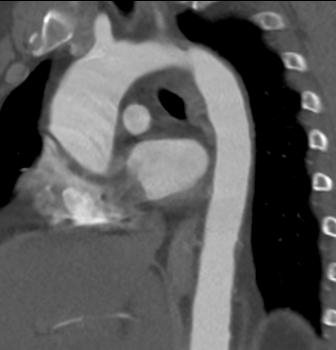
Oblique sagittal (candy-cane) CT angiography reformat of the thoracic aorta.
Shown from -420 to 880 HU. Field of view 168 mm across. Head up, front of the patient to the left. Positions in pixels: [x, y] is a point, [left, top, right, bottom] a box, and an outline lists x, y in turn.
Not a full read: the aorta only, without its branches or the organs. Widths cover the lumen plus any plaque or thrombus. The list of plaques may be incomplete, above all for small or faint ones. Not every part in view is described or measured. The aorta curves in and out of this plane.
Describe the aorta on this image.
Aorta from the ascending part to the diaphragm: outline [96, 33, 135, 44, 161, 33, 204, 47, 239, 88, 250, 167, 237, 232, 241, 250, 233, 261, 228, 349, 190, 349, 217, 152, 191, 67, 166, 65, 129, 84, 117, 105, 111, 151, 66, 151, 48, 128, 60, 83, 92, 48]
- finding: not aneurysmal, dissected or narrowed
- size: greatest width here about 33 mm
- non-calcified plaque or thrombus: outline [155, 33, 190, 42, 192, 46, 181, 50, 178, 46, 169, 43, 149, 41, 148, 38]; outline [237, 242, 241, 250, 239, 258, 235, 260, 234, 249]